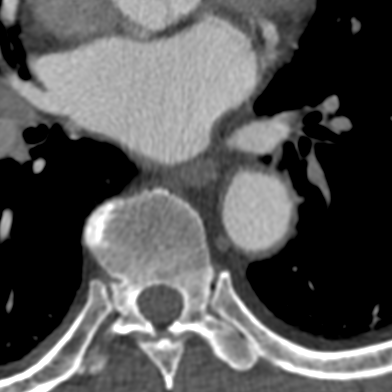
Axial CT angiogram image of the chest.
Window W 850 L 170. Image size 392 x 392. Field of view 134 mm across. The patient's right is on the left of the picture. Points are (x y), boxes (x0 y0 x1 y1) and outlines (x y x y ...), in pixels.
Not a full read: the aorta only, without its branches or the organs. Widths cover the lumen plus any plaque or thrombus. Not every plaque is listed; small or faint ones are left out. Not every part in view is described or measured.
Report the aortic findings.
Descending aorta: (223 165 290 249)
- finding: not aneurysmal, dissected or narrowed
- size: short axis about 23 mm (oblique cut)
- non-calcified wall material: outline (243 165 264 167 269 175 243 172 233 180 228 192 224 192 225 179), on the anterior side